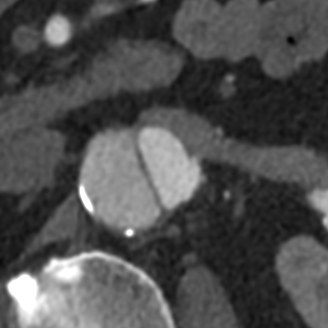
Transverse CT angiogram image through the abdomen.
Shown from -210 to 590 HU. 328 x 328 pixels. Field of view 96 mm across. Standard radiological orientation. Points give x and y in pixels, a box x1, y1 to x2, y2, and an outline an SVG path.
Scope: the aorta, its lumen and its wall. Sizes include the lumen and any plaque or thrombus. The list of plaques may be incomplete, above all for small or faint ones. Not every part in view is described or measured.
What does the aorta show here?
Abdominal aorta: x1=77 y1=127 x2=201 y2=234
- finding: dissection
- size: measuring 36 by 30 mm
- true lumen: (x=169, y=168), on the left side
- false lumen: outline M108 131H131L136 138L134 226L121 228L97 218L96 206L80 178L91 141Z, on the right side, near 250 HU
- wall calcification: (x=87, y=203), on the right side; (x=129, y=232), along the posterior wall